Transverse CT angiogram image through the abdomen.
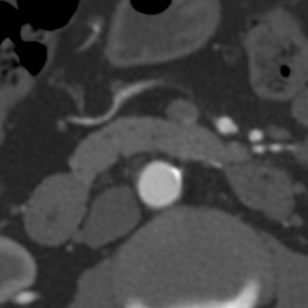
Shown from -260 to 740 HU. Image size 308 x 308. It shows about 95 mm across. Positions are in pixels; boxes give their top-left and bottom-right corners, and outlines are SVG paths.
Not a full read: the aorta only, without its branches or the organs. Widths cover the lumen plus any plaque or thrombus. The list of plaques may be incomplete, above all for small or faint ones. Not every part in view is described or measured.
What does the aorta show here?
Abdominal aorta outline M151 163L173 165L180 172V192L164 205H150L139 193V177Z: single lumen, without aneurysm or stenosis, 14 x 13 mm. Lumen: near 430 HU. Wall calcification: (x=176, y=173), on the left anterior side.